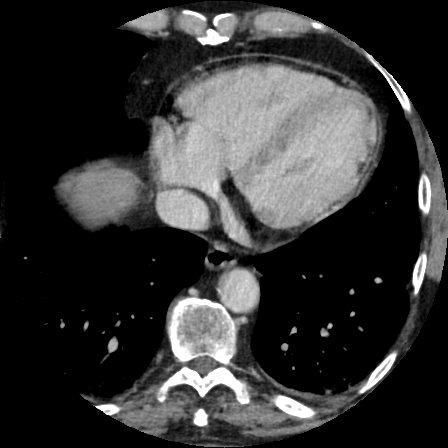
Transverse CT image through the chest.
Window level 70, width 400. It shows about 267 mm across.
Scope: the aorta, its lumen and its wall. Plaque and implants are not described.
The image passes through the descending aorta.
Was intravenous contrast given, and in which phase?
Contrast-enhanced, venous phase. Attenuation in the aorta is near 170 HU.
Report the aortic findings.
No aneurysm or dissection.